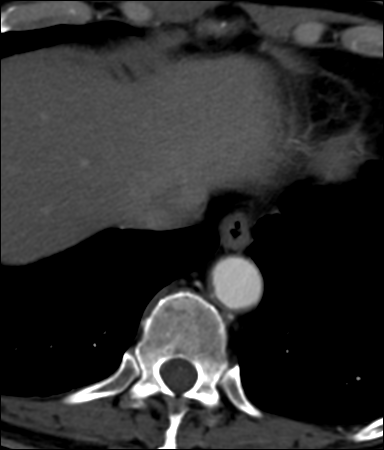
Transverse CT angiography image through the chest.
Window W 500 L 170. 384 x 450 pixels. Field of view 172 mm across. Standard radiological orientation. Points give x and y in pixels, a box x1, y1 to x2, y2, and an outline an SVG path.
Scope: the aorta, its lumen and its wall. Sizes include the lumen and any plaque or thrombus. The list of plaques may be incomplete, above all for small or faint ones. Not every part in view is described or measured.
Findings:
Descending aorta outline M228 258H242L251 264L260 281L257 299L239 308L219 305L209 290L210 273Z: no aneurysm, dissection or stenosis, measuring 24 by 23 mm. Patent lumen: near 260 HU. Non-calcified wall material: (x=212, y=289), on the right side.
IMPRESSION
No aneurysm, dissection or stenosis here. Atherosclerosis, with non-calcified plaque or thrombus.